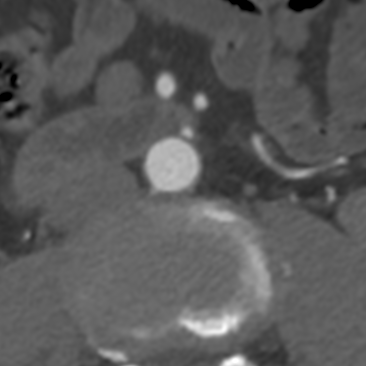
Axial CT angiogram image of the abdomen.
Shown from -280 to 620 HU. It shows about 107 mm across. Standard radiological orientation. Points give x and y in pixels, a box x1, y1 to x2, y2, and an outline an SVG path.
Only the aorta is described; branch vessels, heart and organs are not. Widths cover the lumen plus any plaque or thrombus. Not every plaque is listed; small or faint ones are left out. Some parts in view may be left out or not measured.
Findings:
Abdominal aorta outline M165 140L184 142L196 157V173L186 185L174 190L158 187L149 173V154Z: not aneurysmal, dissected or narrowed, diameter about 14 mm. Lumen: about 350 HU.
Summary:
No aneurysm, dissection or stenosis here.